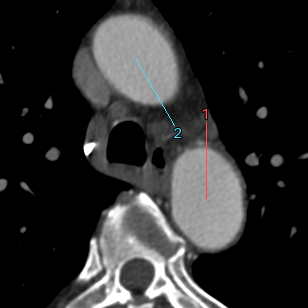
Transverse CT angiography image through the chest.
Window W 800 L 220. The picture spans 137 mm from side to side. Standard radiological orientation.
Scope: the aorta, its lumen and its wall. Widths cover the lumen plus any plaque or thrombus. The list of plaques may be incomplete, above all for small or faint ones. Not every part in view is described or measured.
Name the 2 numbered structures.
1. Patent lumen of the descending thoracic aorta.
2. Patent lumen of the ascending aorta.
Mild dilatation of the descending thoracic aorta.